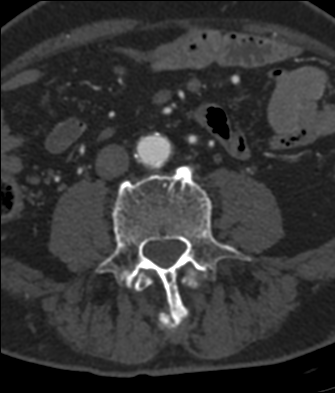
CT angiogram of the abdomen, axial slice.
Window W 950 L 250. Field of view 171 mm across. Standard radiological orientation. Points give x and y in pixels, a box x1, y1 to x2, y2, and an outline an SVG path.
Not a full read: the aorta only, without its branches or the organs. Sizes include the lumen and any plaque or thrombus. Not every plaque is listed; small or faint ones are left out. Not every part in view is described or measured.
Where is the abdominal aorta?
Outline M152 132H157L168 143V153L158 167H143L134 158V147L140 136H147Z.
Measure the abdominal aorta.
About 18 mm across.
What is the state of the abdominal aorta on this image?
Single lumen, without aneurysm or stenosis.
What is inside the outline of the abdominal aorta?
Patent lumen: (x=153, y=149).